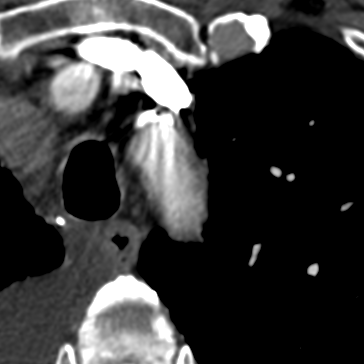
Transverse CT angiography image through the upper chest.
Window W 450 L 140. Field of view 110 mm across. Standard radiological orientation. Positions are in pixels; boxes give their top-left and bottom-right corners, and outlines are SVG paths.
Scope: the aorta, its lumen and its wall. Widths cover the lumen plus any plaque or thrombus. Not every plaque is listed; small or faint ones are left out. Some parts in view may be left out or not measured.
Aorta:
Aortic arch x1=130 y1=110 x2=191 y2=216: not aneurysmal, dissected or narrowed, cut off-center by this plane.
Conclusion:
No aneurysm, dissection or stenosis here.